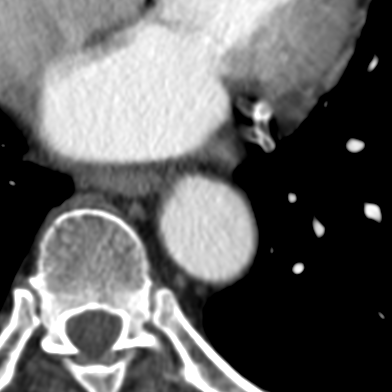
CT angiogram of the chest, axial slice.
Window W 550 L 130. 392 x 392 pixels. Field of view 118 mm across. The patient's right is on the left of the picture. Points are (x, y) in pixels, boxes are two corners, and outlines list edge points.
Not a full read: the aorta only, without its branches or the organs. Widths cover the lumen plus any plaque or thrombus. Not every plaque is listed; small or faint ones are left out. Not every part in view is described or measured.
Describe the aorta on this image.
Descending aorta (161, 176)-(251, 280): not aneurysmal, dissected or narrowed, short axis about 26 mm (oblique cut). Patent lumen: about 310 HU.